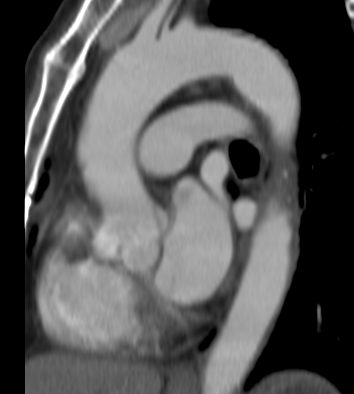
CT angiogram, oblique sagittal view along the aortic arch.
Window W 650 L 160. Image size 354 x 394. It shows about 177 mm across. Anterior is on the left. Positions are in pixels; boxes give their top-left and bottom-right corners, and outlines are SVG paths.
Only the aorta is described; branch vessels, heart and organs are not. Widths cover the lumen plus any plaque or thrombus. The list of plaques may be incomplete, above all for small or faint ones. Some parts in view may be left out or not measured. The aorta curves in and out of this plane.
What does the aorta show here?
Aorta from the ascending part to the descending thoracic part: outline M185 25L258 40L297 80L296 263L271 332L232 393H197L196 378L231 312L249 254L270 164L266 123L224 74L189 79L160 99L135 134L132 154L155 222H118L106 214L107 206L88 187L78 153L94 90L116 50L137 35Z
- finding: no dissection or stenosis seen; the true width is hard to judge on this cut
- size: up to about 32 mm wide on this picture
- non-calcified wall material: (x=200, y=384); (x=273, y=320); (x=277, y=187)